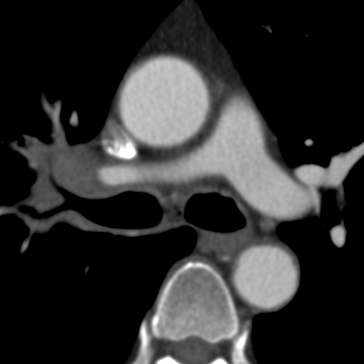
Transverse CT angiography image through the chest.
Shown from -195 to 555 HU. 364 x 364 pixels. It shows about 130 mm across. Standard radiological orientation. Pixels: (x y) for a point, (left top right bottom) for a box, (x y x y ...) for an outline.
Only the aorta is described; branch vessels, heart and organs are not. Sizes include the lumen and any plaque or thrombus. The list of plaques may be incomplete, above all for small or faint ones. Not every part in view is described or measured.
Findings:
Ascending aorta (120 58 207 145): not aneurysmal, dissected or narrowed, 33 x 31 mm.
Descending aorta (234 243 297 307): no aneurysm, dissection or stenosis, diameter about 23 mm.
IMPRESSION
No aneurysm, dissection or stenosis here.